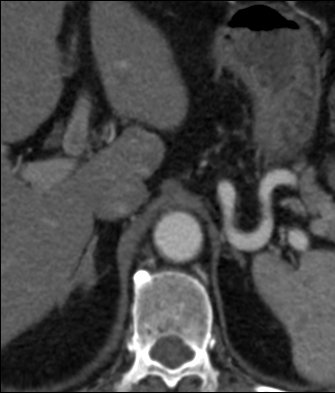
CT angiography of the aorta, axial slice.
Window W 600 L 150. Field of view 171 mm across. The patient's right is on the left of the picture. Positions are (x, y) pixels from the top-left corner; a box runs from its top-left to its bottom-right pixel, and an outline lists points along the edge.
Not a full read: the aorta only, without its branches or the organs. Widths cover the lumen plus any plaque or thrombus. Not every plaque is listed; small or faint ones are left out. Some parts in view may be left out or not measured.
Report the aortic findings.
Aorta outline (175, 214) (187, 216) (198, 229) (198, 245) (186, 257) (169, 256) (157, 242) (156, 232) (160, 223) (166, 217): not aneurysmal, dissected or narrowed, measuring 23 by 22 mm.